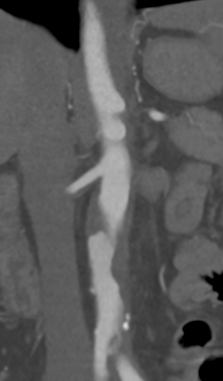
Coronal CT angiogram reformat of the abdominal aorta.
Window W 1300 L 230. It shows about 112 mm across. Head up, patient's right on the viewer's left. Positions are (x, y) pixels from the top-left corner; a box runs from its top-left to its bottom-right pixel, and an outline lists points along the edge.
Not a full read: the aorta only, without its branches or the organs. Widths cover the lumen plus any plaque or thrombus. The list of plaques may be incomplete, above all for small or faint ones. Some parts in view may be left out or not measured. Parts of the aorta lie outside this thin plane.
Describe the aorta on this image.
Aorta from the descending thoracic part to the abdominal part (81, 0)-(137, 362): dissected, though this cut is not the best view of it, only partly in this plane. True lumen: outline (88, 2) (95, 7) (103, 30) (104, 53) (115, 90) (125, 102) (125, 109) (118, 117) (122, 121) (119, 127) (124, 133) (122, 141) (130, 160) (130, 188) (118, 229) (107, 226) (98, 199) (102, 182) (98, 163) (104, 147) (84, 62) (84, 16). False lumen: (108, 264); (111, 15); (128, 141). Wall calcification: (125, 325).